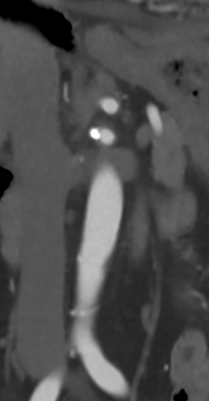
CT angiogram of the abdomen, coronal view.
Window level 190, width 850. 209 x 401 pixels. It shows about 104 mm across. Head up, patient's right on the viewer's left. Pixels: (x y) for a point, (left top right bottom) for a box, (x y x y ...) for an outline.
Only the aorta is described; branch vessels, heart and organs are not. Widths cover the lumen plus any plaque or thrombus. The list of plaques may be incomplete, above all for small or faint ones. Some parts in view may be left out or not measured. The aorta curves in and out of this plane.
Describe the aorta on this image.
Abdominal aorta outline (102 172 110 172 118 182 120 204 118 223 111 246 100 265 100 276 95 291 89 301 83 301 80 257 87 230 89 200 93 185): not aneurysmal, dissected or narrowed, greatest width here about 16 mm.